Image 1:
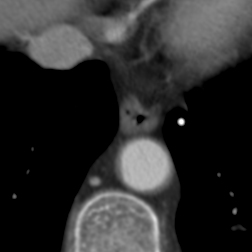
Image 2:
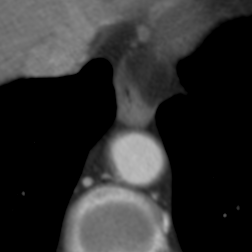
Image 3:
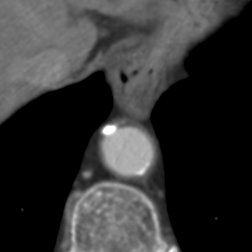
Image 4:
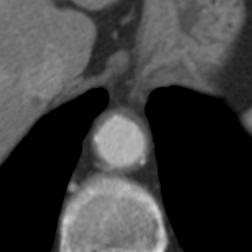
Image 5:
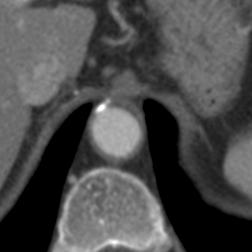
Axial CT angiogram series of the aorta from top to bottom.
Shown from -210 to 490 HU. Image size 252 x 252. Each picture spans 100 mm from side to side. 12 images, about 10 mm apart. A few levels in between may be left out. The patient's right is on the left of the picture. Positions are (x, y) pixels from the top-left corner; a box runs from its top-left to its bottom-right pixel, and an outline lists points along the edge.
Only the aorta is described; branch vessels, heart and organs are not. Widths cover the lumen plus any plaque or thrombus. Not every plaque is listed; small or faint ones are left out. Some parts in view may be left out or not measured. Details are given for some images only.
Image 2. Descending aorta (113, 134)-(161, 183): single lumen, without aneurysm or stenosis, 21 x 19 mm.
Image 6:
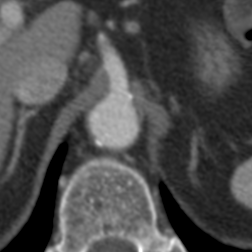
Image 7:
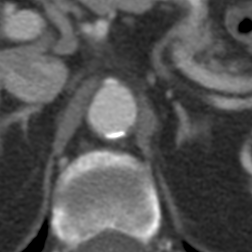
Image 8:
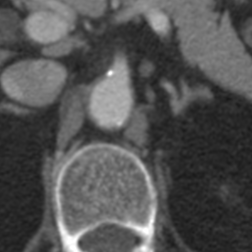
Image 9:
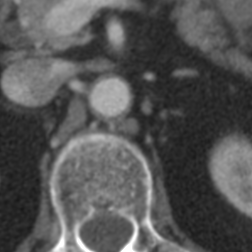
Image 6. Aorta (91, 95)-(136, 146): single lumen, without aneurysm or stenosis, measuring 21 by 18 mm.
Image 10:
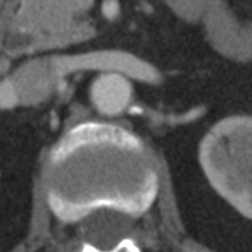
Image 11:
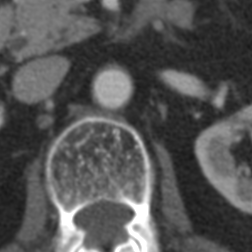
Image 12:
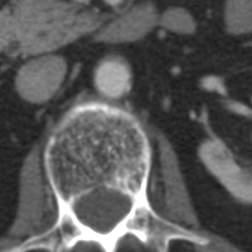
Image 12. Abdominal aorta (96, 63)-(126, 95): no aneurysm, dissection or stenosis, measuring 13 by 12 mm.
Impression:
No aneurysm, dissection or stenosis on these images. Atherosclerosis, with calcified plaque.